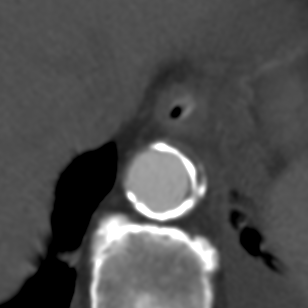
CT angiogram of the aorta, axial slice.
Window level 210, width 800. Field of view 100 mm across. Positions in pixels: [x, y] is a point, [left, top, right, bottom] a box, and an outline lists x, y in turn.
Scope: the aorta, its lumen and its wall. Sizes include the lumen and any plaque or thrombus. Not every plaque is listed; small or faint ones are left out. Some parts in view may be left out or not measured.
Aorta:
Aorta [126, 140, 204, 220]: single lumen, without aneurysm or stenosis, measuring 27 by 25 mm. Patent lumen: outline [147, 151, 172, 156, 187, 177, 187, 190, 172, 207, 151, 209, 149, 203, 137, 197, 126, 184, 134, 159]. Calcified plaque: [162, 147], along the anterior wall.
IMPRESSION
No aneurysm, dissection or stenosis here. Calcified plaque.